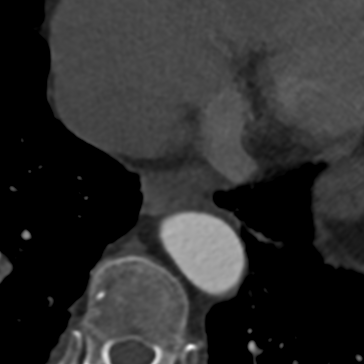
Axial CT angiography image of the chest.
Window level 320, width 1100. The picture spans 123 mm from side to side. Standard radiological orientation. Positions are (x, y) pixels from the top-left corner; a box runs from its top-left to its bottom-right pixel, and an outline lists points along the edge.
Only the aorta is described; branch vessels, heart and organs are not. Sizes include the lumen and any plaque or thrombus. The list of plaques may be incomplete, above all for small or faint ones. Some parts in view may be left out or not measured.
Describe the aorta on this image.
Descending aorta: (163, 213)-(242, 292)
- finding: no aneurysm, dissection or stenosis
- size: short axis about 22 mm (oblique cut)